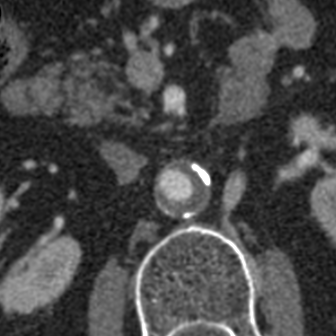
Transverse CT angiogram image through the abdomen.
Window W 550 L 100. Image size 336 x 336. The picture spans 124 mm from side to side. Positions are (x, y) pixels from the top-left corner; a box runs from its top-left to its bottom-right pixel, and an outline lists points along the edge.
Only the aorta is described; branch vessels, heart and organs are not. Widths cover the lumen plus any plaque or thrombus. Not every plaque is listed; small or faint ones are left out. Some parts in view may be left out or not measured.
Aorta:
Abdominal aorta (157, 162)-(208, 217): luminal narrowing, measuring 22 by 19 mm. Contrast-filled lumen: outline (166, 171) (177, 171) (190, 182) (187, 197) (168, 197) (160, 186), on the right anterior side, taking 30% of the vessel's area, near 210 HU. Non-calcified plaque or thrombus: outline (177, 162) (187, 162) (187, 166) (208, 189) (205, 202) (197, 210) (172, 212) (165, 207) (168, 202) (159, 199) (158, 186) (168, 198) (175, 200) (183, 200) (191, 194) (191, 182) (181, 172) (167, 169), near 30 HU. Calcified plaque: (186, 215), on the posterior side; (205, 177), along the left anterior wall.
Impression:
Stenosis of the abdominal aorta. Calcified plaque.